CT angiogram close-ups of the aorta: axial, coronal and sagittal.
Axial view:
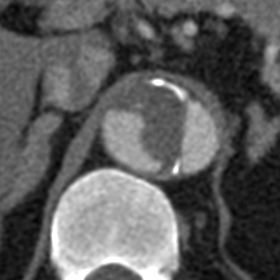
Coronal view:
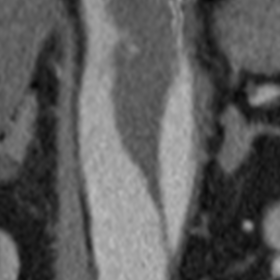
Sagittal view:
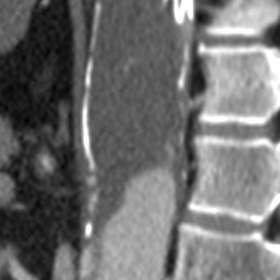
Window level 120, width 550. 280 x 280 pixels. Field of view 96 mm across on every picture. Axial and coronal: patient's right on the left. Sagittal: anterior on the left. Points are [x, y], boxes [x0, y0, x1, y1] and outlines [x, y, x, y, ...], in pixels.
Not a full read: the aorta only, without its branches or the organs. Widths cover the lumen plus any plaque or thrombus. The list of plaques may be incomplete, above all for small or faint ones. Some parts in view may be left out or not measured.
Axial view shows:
Aorta outline [148, 73, 170, 75, 199, 87, 217, 109, 221, 123, 217, 148, 198, 170, 185, 176, 166, 178, 132, 168, 122, 162, 106, 142, 104, 122, 114, 95, 128, 81]: dissected and aneurysmal, measuring 40 by 35 mm. True lumen: [200, 140], on the left side. False lumen: [126, 134], along the right wall, near 190 HU. Non-calcified wall material: outline [142, 75, 147, 75, 154, 87, 166, 85, 176, 91, 179, 100, 187, 101, 182, 155, 174, 159, 167, 176, 158, 171, 161, 163, 152, 160, 141, 149, 141, 118, 128, 111, 116, 113, 110, 109, 114, 95, 128, 81]; outline [185, 83, 199, 87, 213, 101, 220, 129, 216, 129, 210, 114, 197, 101, 188, 98, 190, 91, 184, 87], on the left anterior side. Calcified plaque: [158, 82], along the anterior wall; [175, 169], on the posterior side.
Conclusion:
Aneurysm with dissection of the aorta. Aortic wall calcification.